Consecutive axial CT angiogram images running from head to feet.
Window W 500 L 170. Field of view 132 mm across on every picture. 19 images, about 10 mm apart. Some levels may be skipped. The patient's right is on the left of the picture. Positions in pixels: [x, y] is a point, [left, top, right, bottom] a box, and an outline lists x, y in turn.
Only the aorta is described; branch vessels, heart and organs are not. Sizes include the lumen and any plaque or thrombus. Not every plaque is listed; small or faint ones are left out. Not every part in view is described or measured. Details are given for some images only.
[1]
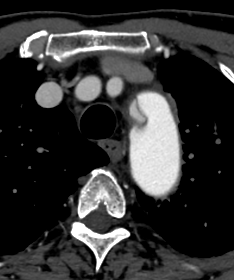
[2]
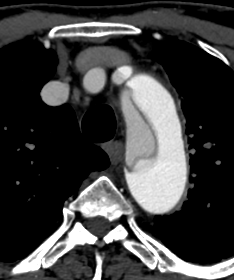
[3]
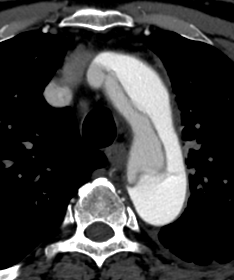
Image 2. Aortic arch [121, 73, 188, 213]: dissection, with two lumens, seen along its length, about 35 mm in width. True lumen: [140, 138]. False lumen: [158, 182], near 360 HU.
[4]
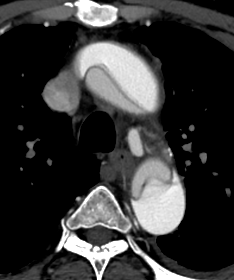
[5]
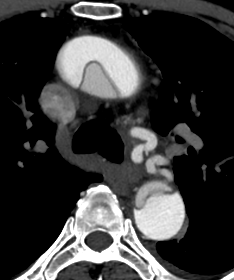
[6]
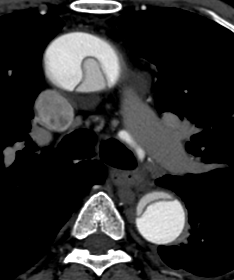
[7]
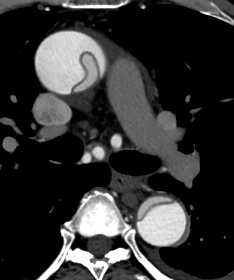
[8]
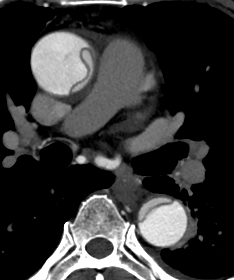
Image 5. Ascending aorta [57, 35, 139, 97]: dissection, short axis about 32 mm (oblique cut). True lumen: [97, 81], on the posterior side. False lumen: [95, 49], near 350 HU. Descending aorta [134, 182, 187, 239]: dissected, with a true and a false lumen, 35 x 29 mm. True lumen: [156, 189], on the right anterior side. False lumen: [160, 218], near 360 HU. Non-calcified plaque or thrombus: [182, 230], on the left posterior side.
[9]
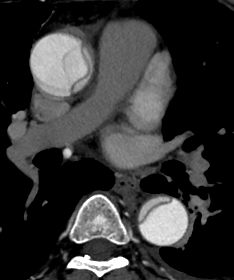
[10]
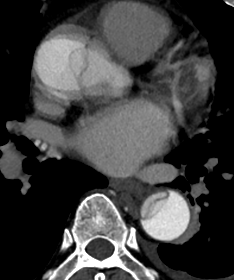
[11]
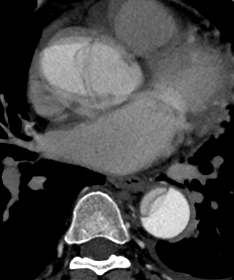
Image 9. Proximal ascending aorta [31, 33, 91, 96]: dissection, with two lumens, diameter about 35 mm. True lumen: [80, 85], on the left posterior side. False lumen: [57, 62], near 290 HU. Descending aorta [139, 197, 193, 246]: dissected, with a true and a false lumen, about 30 mm across. True lumen: [149, 205], on the right anterior side. False lumen: [167, 222], about 340 HU. Non-calcified plaque or thrombus: [187, 234], along the left posterior wall.
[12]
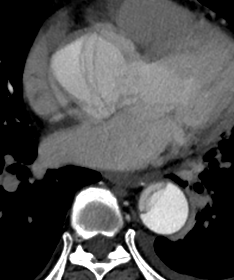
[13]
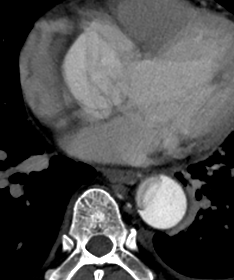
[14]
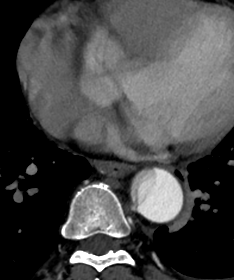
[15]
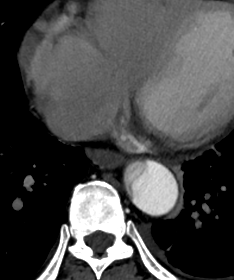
Image 14. Descending aorta [132, 169, 191, 227]: dissected, with a true and a false lumen, measuring 38 by 28 mm. True lumen: [144, 182], along the right anterior wall. False lumen: [164, 202], near 340 HU. Non-calcified plaque or thrombus: [182, 216], along the left posterior wall.
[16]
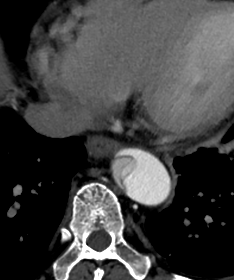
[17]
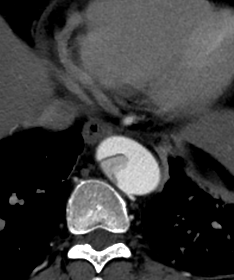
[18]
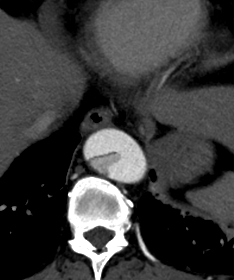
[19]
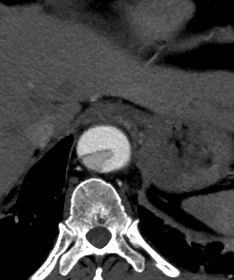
Image 16. Descending aorta [114, 148, 176, 204]: dissection, short axis about 27 mm (oblique cut). True lumen: [124, 168], on the right side. False lumen: [150, 184], near 320 HU. Non-calcified plaque or thrombus: [170, 197], on the left side.
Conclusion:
Dissection of the ascending aorta, aortic arch and descending aorta, seen from images 1 to 19, widest on image 7 (short axis about 35 mm). Stanford type A dissection, since it involves the ascending aorta.